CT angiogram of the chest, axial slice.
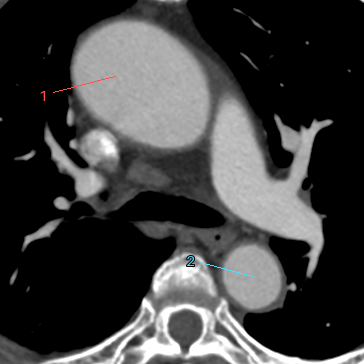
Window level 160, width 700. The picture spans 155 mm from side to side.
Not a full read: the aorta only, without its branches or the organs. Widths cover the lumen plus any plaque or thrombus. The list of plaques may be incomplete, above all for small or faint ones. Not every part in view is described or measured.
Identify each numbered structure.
1. Lumen of the ascending aorta.
2. Lumen of the descending thoracic aorta.
Aneurysm of the ascending aorta.